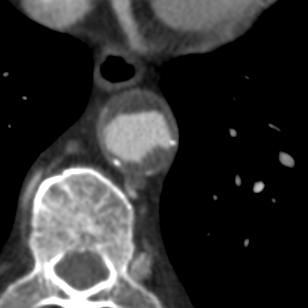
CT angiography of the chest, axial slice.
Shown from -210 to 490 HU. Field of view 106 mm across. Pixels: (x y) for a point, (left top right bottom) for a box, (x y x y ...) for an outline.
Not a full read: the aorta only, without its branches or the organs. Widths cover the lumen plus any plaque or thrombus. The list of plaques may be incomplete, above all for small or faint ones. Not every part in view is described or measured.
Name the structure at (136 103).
Wall thickening in the descending aorta.
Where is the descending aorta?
Outline (129 94 155 98 165 106 173 122 173 147 161 161 145 169 118 169 102 141 102 121 106 112 114 102).
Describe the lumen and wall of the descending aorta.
Lumen: (131 136), 60% of the cross-section. Wall thickening: outline (129 94 145 94 161 102 173 125 168 126 164 116 157 111 120 112 105 122 104 116 110 106), on the anterior side; outline (156 147 167 150 161 161 145 169 127 167 128 162 140 162), along the left posterior wall.
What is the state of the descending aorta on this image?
Non-enhancing thickening of the wall.
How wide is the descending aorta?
Diameter about 26 mm.